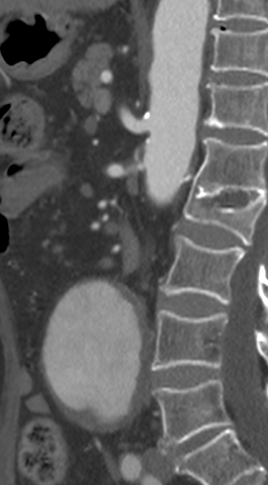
Sagittal CT angiography reformat of the abdominal aorta.
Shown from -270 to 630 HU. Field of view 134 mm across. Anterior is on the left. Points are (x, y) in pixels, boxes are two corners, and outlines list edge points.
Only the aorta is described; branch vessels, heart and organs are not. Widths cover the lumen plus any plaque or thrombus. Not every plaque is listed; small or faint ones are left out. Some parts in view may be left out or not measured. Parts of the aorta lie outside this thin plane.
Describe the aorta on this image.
Aorta from the descending thoracic part to the abdominal part outline (156, 0) (213, 0) (215, 8) (208, 18) (202, 49) (196, 164) (190, 170) (190, 181) (165, 208) (152, 207) (146, 199) (150, 196) (146, 179) (134, 159) (139, 144) (149, 137) (144, 115) (150, 114) (148, 73): single lumen, without aneurysm or stenosis, up to about 27 mm wide on this picture. Non-calcified wall material: (141, 150); (157, 206); (193, 162). Wall calcification: (147, 115).
Abdominal aorta outline (87, 278) (115, 278) (140, 298) (152, 343) (147, 350) (151, 366) (145, 376) (147, 389) (137, 416) (122, 429) (106, 432) (83, 429) (61, 414) (41, 369) (40, 351) (48, 324) (46, 320) (53, 316) (50, 313) (57, 306) (55, 303) (65, 296) (66, 290): aneurysmal, greatest width here about 53 mm. Contrast-filled lumen: outline (92, 280) (107, 282) (120, 292) (132, 305) (140, 330) (140, 365) (135, 389) (126, 414) (114, 421) (103, 421) (91, 408) (73, 409) (62, 402) (53, 391) (43, 361) (50, 318) (58, 303) (70, 288), near 250 HU. Non-calcified wall material: (87, 419).